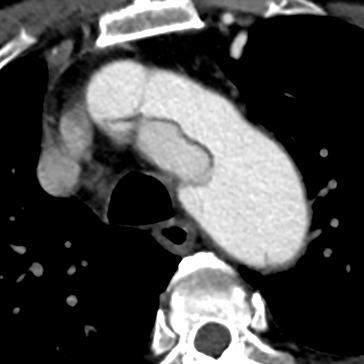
CT angiogram of the upper chest, axial slice.
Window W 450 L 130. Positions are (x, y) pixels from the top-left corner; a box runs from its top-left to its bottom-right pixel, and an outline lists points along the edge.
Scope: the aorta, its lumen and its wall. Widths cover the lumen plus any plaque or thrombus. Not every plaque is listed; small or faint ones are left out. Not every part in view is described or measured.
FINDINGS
Aortic arch outline (114, 60) (131, 60) (150, 70) (182, 74) (206, 90) (216, 92) (286, 153) (298, 172) (309, 213) (305, 242) (289, 263) (256, 268) (231, 256) (183, 208) (176, 194) (176, 185) (165, 170) (134, 143) (116, 139) (95, 122) (97, 106) (86, 95) (86, 86) (95, 72): dissected, with a true and a false lumen. True lumen: (170, 149), about 250 HU. False lumen: (266, 229), near 300 HU.
Impression:
Dissection of the aortic arch.